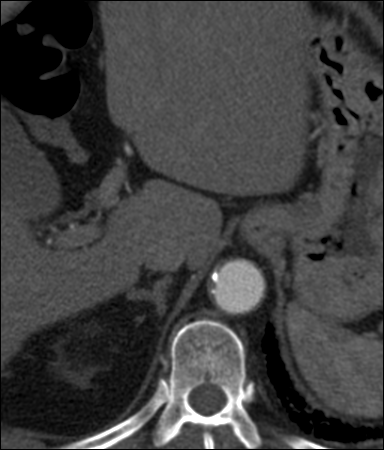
Axial CT angiogram image of the chest.
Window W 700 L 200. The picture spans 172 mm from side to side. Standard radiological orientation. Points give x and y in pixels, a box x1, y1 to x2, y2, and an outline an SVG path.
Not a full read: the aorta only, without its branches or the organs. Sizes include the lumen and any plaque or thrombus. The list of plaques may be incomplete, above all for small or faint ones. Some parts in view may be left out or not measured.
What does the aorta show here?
[{"segment": "descending aorta", "location": "x1=209 y1=258 x2=263 y2=311", "finding": "not aneurysmal, dissected or narrowed", "size": "25 x 24 mm", "contrast-filled lumen": "near 280 HU", "calcified plaque": "(x=214, y=276), on the right anterior side"}]